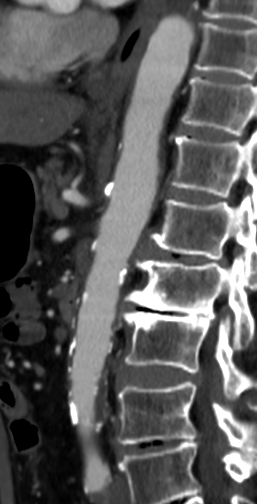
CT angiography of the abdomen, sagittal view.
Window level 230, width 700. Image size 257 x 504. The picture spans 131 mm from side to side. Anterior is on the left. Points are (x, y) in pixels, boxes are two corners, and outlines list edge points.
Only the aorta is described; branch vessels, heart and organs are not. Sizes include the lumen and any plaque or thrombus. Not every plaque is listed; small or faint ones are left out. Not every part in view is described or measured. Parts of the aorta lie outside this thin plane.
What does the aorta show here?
Aorta from the descending thoracic part to the abdominal part: outline (183, 0) (197, 1) (200, 29) (161, 119) (161, 192) (126, 259) (132, 285) (123, 296) (127, 302) (110, 353) (106, 420) (98, 438) (85, 438) (69, 420) (65, 379) (76, 295) (95, 263) (94, 237) (110, 206) (106, 183) (115, 179) (122, 156) (119, 143) (144, 40) (164, 6)
- finding: not aneurysmal, dissected or narrowed
- size: up to about 23 mm wide on this picture
- patent lumen: outline (174, 16) (188, 23) (192, 31) (188, 61) (161, 119) (155, 194) (127, 265) (118, 274) (111, 346) (97, 377) (92, 427) (85, 433) (72, 401) (69, 371) (79, 312) (89, 297) (86, 286) (97, 255) (102, 217) (110, 206) (141, 61) (161, 21), near 320 HU
- non-calcified plaque or thrombus: outline (101, 380) (107, 389) (104, 392) (107, 395) (105, 408) (102, 410) (105, 412) (106, 420) (100, 419) (93, 423) (91, 420) (95, 415) (94, 398) (98, 395) (100, 389) (98, 382); outline (127, 279) (130, 279) (132, 285) (122, 298) (125, 304) (119, 311) (118, 327) (114, 331) (111, 329) (111, 323) (115, 317) (119, 287); outline (183, 0) (197, 1) (198, 4) (192, 7) (199, 8) (201, 11) (198, 14) (202, 20) (198, 26) (200, 29) (196, 37) (193, 36) (189, 23) (178, 15) (164, 17) (158, 26) (155, 24) (156, 18) (162, 14) (161, 11) (165, 6) (173, 6)
- wall calcification: (73, 345); (74, 415); (85, 295); (94, 245); (108, 188); (123, 272)